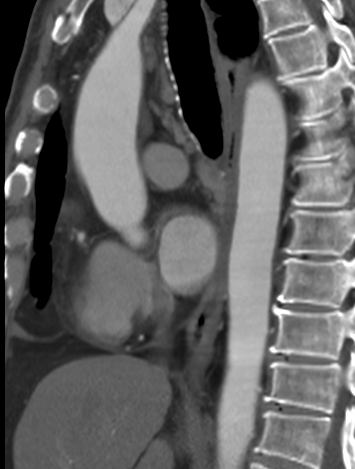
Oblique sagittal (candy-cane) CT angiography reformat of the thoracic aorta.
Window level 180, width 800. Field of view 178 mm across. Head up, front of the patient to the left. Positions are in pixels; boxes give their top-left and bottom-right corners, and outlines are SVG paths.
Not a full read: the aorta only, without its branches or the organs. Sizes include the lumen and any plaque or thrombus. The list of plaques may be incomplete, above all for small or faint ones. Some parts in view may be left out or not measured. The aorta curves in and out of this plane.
Aorta:
Ascending aorta x1=75 y1=35 x2=141 y2=226: not aneurysmal, dissected or narrowed, greatest width here about 29 mm.
Aorta from the descending thoracic part to the diaphragm outline M264 84L270 86L282 111V176L268 268L267 326L251 406V429L245 436L247 441L235 468H227L221 464L220 415L231 366L230 253L240 206L246 101L253 86Z: no aneurysm, dissection or stenosis, greatest width here about 21 mm.
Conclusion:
No aneurysm, dissection or stenosis here.